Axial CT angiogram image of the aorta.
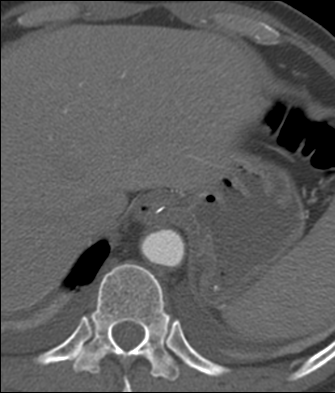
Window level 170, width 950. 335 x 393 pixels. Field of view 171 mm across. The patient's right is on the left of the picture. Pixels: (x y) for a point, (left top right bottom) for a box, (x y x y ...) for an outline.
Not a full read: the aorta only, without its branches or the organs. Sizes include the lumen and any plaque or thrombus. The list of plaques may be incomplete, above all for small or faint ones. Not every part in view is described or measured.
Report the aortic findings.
Aorta: outline (161 231 175 232 181 241 182 255 174 265 154 262 143 252 144 240 150 234)
- finding: not aneurysmal, dissected or narrowed
- size: 21 x 18 mm
- contrast-filled lumen: near 350 HU